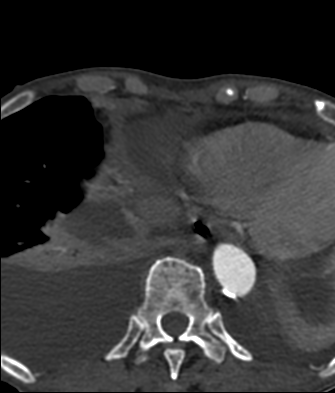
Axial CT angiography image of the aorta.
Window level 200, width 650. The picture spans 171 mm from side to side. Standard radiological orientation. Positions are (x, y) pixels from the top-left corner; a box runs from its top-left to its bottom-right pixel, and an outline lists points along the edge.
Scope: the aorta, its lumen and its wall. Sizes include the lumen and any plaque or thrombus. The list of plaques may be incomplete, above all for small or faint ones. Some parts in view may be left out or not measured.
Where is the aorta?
Outline (220, 245) (232, 245) (238, 248) (253, 263) (254, 280) (252, 286) (244, 294) (228, 296) (220, 288) (220, 282) (214, 269) (214, 253).
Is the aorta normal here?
No aneurysm, dissection or stenosis.
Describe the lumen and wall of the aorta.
Contrast-filled lumen: near 390 HU. Calcified plaque: (227, 293), along the posterior wall.
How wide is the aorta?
About 20 mm wide, cut at a slant.